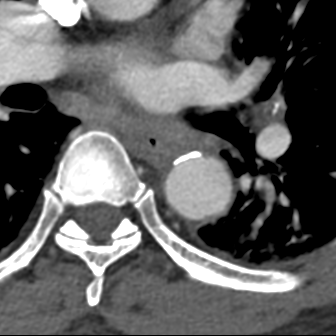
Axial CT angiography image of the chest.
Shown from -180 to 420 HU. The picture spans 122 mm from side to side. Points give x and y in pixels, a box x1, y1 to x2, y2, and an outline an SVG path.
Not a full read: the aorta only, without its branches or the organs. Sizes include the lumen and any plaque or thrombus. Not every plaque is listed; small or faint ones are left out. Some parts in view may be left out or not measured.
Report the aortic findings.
[{"segment": "descending thoracic aorta", "location": "outline M193 148H202L215 159L230 185L228 201L221 210L202 217L182 214L167 197V180L174 160L184 150Z", "finding": "not aneurysmal, dissected or narrowed", "size": "diameter about 24 mm", "wall calcification": "(x=194, y=154), on the anterior side"}]